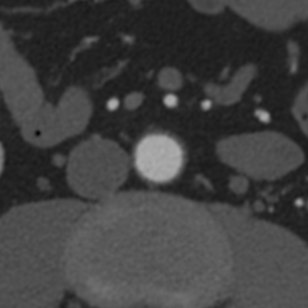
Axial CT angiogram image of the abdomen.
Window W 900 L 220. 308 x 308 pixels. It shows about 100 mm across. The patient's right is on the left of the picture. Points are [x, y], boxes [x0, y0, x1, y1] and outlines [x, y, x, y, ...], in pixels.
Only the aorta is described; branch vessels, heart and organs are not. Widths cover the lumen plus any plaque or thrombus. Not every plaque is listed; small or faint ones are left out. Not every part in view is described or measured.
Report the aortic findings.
Abdominal aorta: [136, 133, 186, 183]
- finding: single lumen, without aneurysm or stenosis
- size: measuring 17 by 17 mm
- patent lumen: [158, 158]